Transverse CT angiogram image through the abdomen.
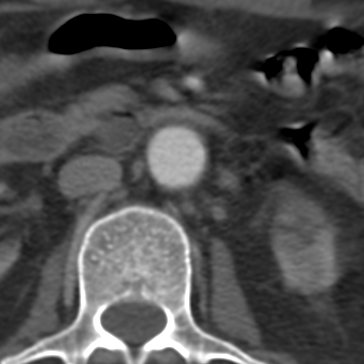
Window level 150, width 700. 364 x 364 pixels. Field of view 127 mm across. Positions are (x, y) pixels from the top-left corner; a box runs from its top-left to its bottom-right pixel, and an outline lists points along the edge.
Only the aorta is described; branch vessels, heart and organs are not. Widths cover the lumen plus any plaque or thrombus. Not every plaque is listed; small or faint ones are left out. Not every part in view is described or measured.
Aorta:
Abdominal aorta (148, 128)-(203, 186): not aneurysmal, dissected or narrowed, 21 x 20 mm. Lumen: about 280 HU.
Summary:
No aneurysm, dissection or stenosis here.